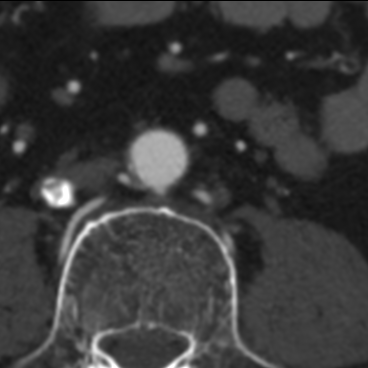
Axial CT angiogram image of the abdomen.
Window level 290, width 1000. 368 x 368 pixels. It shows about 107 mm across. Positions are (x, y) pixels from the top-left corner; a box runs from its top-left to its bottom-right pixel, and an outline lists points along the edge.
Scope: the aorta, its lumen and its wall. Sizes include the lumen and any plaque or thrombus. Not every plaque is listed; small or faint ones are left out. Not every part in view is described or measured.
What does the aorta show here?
Abdominal aorta: outline (148, 131) (173, 133) (185, 147) (185, 167) (164, 190) (145, 185) (131, 171) (131, 146)
- finding: normal
- size: diameter about 17 mm
- contrast-filled lumen: near 460 HU